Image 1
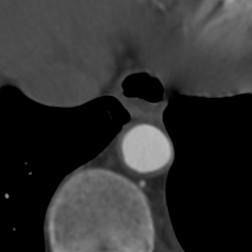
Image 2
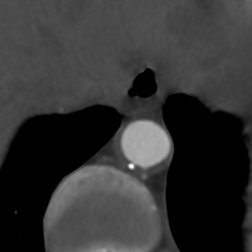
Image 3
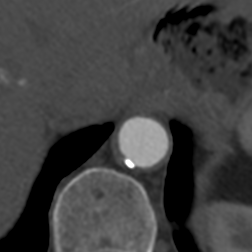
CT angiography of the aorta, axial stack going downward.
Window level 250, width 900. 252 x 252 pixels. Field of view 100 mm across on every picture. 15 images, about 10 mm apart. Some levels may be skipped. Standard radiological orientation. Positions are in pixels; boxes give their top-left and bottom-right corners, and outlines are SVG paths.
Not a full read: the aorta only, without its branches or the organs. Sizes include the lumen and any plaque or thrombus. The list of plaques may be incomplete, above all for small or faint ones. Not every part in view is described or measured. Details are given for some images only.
Image 1. Aorta outline M141 124L153 126L170 143V158L152 171H138L123 158V137Z: not aneurysmal, dissected or narrowed, diameter about 19 mm.
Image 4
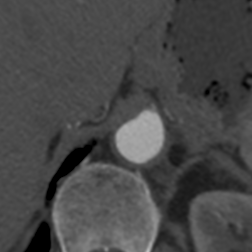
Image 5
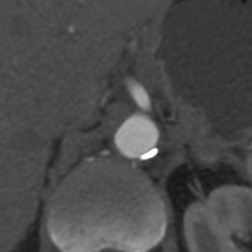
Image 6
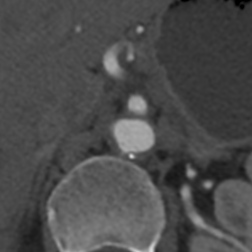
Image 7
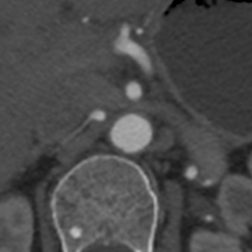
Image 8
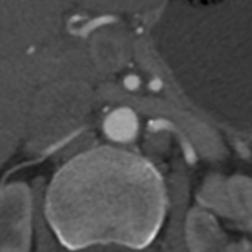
Image 6. Aorta outline M121 119L144 121L151 128L153 143L147 149L127 154L118 145L113 133V127Z: no aneurysm, dissection or stenosis, 16 x 14 mm.
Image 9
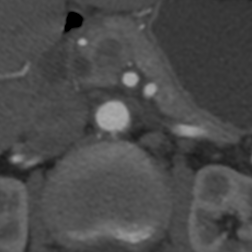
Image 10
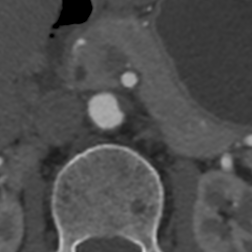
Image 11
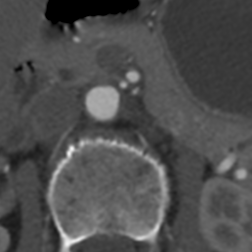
Image 10. Abdominal aorta outline M98 94H110L116 99L121 120L113 127H100L91 118L90 101Z: no aneurysm, dissection or stenosis, measuring 14 by 12 mm.
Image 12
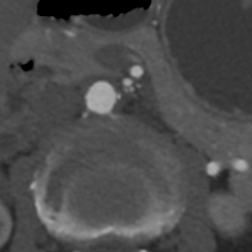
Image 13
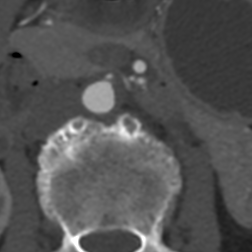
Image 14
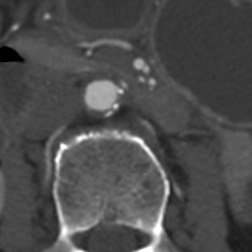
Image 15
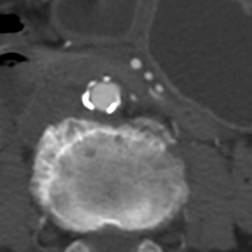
Image 15. Abdominal aorta outline M98 77H105L119 87V103L111 111L85 108L81 104V94Z: no aneurysm, dissection or stenosis, measuring 16 by 13 mm. Contrast-filled lumen: (x=102, y=95). Calcified plaque: (x=86, y=102), along the right wall; (x=106, y=78), on the anterior side; (x=111, y=108), on the left posterior side.
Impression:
No aneurysm, dissection or stenosis on these images. Atherosclerosis, with calcified plaque.